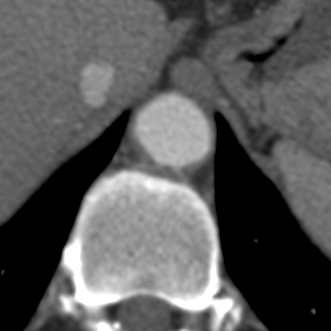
Axial CT angiogram image of the aorta.
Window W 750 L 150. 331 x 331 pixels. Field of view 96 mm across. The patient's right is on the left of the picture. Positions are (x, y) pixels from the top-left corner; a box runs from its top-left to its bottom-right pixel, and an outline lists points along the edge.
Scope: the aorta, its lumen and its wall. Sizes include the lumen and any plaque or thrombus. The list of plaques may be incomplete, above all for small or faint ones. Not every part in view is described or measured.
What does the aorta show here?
Aorta (133, 95)-(211, 169): single lumen, without aneurysm or stenosis, measuring 23 by 22 mm.